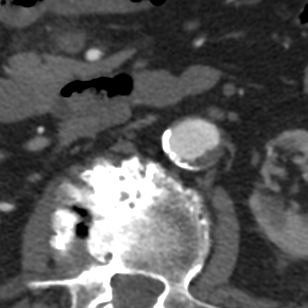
Axial CT angiogram image of the abdomen.
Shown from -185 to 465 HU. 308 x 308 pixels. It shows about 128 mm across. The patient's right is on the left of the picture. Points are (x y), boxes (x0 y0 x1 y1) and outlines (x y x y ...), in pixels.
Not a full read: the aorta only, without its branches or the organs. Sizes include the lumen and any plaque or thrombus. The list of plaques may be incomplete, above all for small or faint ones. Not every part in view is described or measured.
FINDINGS
Abdominal aorta outline (189 117 206 118 221 132 224 139 221 157 204 169 180 167 170 159 162 146 162 135 177 121): no aneurysm, dissection or stenosis, about 24 mm across. Lumen: outline (188 120 206 121 217 131 217 143 193 159 181 157 181 152 176 152 170 146 170 138 175 136 172 129), about 280 HU. Non-calcified plaque or thrombus: outline (220 132 224 139 221 157 204 169 188 164 188 160 212 149 218 143), along the left posterior wall. Wall calcification: (166 135), along the right wall.
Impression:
No aneurysm, dissection or stenosis here. Calcified and non-calcified wall material.